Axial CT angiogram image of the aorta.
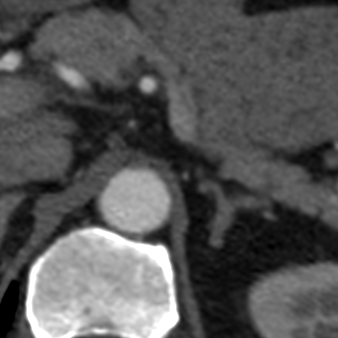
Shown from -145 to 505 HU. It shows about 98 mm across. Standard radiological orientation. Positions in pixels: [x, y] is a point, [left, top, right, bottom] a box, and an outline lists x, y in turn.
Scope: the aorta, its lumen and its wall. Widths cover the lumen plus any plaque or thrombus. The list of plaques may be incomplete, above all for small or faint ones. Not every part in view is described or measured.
FINDINGS
Aorta [102, 171, 168, 232]: normal, diameter about 19 mm.
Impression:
Normal aorta here.